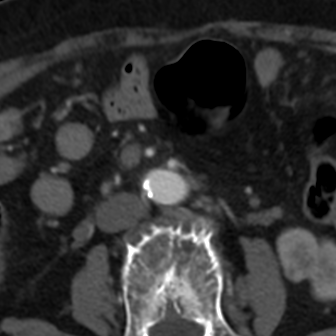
Axial CT angiography image of the abdomen.
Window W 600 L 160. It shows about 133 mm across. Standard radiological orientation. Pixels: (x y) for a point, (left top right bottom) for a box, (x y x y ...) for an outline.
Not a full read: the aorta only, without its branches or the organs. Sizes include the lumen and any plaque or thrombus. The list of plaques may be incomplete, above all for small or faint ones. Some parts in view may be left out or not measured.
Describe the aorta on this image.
Abdominal aorta: outline (159 170 170 170 186 183 186 194 180 200 160 203 143 190 146 176)
- finding: no aneurysm, dissection or stenosis
- size: short axis about 13 mm (oblique cut)
- lumen: near 260 HU
- calcified plaque: (150 194), on the right side